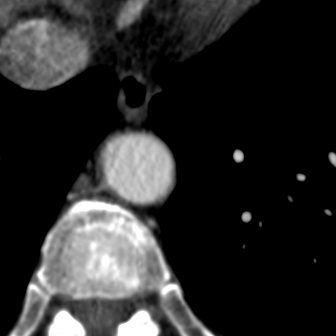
Axial CT angiogram image of the chest.
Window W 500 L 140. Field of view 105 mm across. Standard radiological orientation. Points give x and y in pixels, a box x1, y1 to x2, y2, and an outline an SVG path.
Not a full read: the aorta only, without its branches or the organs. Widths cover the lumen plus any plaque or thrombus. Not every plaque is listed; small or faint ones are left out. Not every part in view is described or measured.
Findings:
Descending aorta x1=104 y1=133 x2=172 y2=201: normal, about 22 mm across. Lumen: about 260 HU.
IMPRESSION
Normal aorta here.